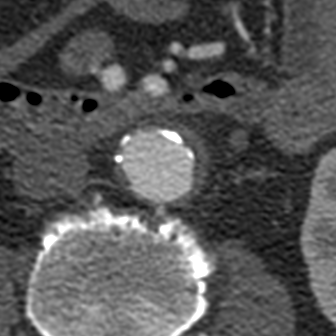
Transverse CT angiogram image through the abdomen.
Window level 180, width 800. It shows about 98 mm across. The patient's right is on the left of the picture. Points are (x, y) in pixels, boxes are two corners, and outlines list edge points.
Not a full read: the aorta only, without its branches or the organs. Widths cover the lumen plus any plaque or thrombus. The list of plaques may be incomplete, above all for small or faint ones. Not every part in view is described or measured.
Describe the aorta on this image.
Abdominal aorta: (116, 121)-(207, 210)
- finding: dissection
- size: diameter about 26 mm
- true lumen: (158, 168), about 300 HU
- false lumen: (200, 167), along the left wall, near 50 HU
- wall calcification: (118, 158), along the right wall; (126, 138), along the right anterior wall; (173, 136), along the anterior wall; (190, 154), on the left side